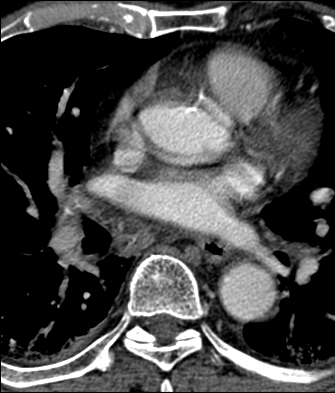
Transverse CT angiogram image through the chest.
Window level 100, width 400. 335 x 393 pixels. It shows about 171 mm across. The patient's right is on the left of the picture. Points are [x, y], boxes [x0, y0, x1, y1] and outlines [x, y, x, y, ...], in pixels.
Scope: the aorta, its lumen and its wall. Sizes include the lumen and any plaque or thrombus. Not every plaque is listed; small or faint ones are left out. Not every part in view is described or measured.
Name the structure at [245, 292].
Patent lumen of the descending aorta.
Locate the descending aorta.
[221, 258, 279, 319].
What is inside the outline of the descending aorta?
Patent lumen: [245, 292], about 170 HU. Non-calcified wall material: [230, 266], on the right anterior side; outline [246, 258, 258, 259, 266, 268, 261, 269, 257, 265, 251, 265, 249, 261, 244, 264, 240, 262, 241, 259], on the anterior side; outline [276, 294, 279, 296, 277, 310, 271, 316, 261, 319, 260, 316, 272, 306], on the left posterior side.
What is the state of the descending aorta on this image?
Mildly dilated; no dissection or stenosis.
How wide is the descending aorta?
34 x 30 mm.